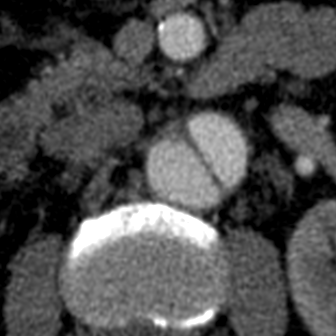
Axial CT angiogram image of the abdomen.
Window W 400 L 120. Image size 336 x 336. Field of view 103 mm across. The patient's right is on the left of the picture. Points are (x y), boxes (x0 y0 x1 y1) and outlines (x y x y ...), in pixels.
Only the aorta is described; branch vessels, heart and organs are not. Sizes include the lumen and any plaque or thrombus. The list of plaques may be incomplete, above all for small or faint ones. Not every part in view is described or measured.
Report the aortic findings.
Abdominal aorta: (148 114 245 207)
- finding: dissection, with two lumens
- size: measuring 32 by 27 mm
- true lumen: outline (199 114 216 114 241 132 245 165 243 174 230 187 224 186 203 159 189 134 187 124), on the left anterior side
- false lumen: outline (162 140 182 141 199 158 210 182 219 191 210 205 192 207 169 201 150 185 148 154), along the right posterior wall, about 170 HU
- non-calcified wall material: outline (183 119 187 120 188 134 197 145 194 150 182 140 171 142 161 138 170 125), on the right anterior side